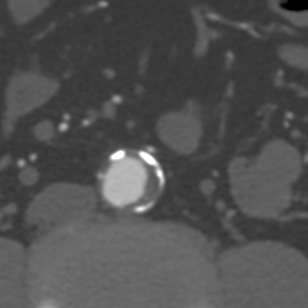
Axial CT angiography image of the abdomen.
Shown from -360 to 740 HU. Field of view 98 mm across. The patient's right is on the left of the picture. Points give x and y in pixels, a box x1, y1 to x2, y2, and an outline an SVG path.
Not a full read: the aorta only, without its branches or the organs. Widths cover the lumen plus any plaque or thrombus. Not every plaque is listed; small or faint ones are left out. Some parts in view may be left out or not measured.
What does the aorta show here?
Abdominal aorta x1=100 y1=149 x2=164 y2=209: no aneurysm, dissection or stenosis, about 20 mm across. Contrast-filled lumen: outline M128 155L143 161L147 170L145 192L134 203L115 207L102 196V179L112 161Z, about 420 HU. Non-calcified wall material: outline M149 167L156 170L159 188L157 194L145 198Z, on the left side, near 40 HU. Calcified plaque: (x=149, y=159), along the left anterior wall.